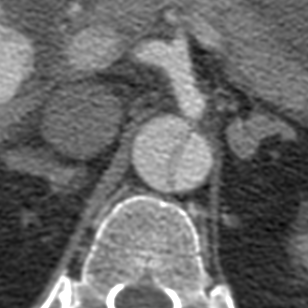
CT angiography of the aorta, axial slice.
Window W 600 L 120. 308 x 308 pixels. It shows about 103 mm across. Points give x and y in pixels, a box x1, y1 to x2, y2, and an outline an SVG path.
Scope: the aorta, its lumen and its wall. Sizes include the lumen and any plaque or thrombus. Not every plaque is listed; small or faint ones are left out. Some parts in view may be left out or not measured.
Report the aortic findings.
Aorta: x1=132 y1=105 x2=211 y2=191
- finding: dissected, with a true and a false lumen
- size: measuring 28 by 26 mm
- true lumen: outline M192 133L206 141L211 166L190 189L175 191L171 180L174 174L170 172L172 158L178 146Z, along the left posterior wall
- false lumen: outline M167 115L180 117L189 128L185 138L171 152L169 180L165 182L168 187L161 191L138 172L132 162V150L142 128L153 119Z, on the right side, about 220 HU